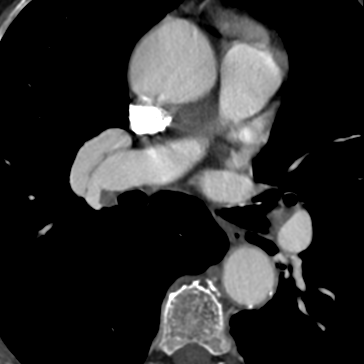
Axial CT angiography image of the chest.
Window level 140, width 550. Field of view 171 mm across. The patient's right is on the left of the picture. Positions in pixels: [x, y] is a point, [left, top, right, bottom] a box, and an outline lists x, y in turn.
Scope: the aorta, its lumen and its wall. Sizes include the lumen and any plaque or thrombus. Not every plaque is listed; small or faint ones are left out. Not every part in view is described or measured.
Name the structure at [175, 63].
Lumen of the proximal ascending aorta.
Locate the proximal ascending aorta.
Outline [176, 15, 190, 16, 212, 38, 217, 56, 216, 78, 209, 88, 193, 101, 157, 101, 144, 95, 134, 84, 134, 51, 141, 39].
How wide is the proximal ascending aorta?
42 x 39 mm.
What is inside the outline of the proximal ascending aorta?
Lumen: near 250 HU.
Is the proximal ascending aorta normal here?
Mild dilatation; no dissection or stenosis.
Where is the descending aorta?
Outline [246, 246, 259, 248, 269, 254, 276, 262, 280, 275, 279, 288, 273, 298, 265, 305, 251, 310, 238, 308, 229, 303, 221, 294, 217, 281, 218, 268, 224, 258, 236, 249].
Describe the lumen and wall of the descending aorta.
Lumen: outline [240, 248, 257, 249, 269, 260, 272, 285, 257, 302, 237, 301, 228, 294, 225, 286, 225, 267, 228, 258]. Non-calcified wall material: outline [223, 261, 226, 261, 223, 278, 227, 294, 238, 303, 244, 302, 244, 308, 229, 303, 218, 288, 218, 268], on the right side; [264, 301], on the left posterior side; outline [270, 260, 276, 262, 279, 268, 278, 289, 273, 285], on the left side. Wall calcification: [250, 306], along the posterior wall; [270, 293], on the left posterior side.
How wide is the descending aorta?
About 30 mm across.
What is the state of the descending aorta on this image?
No aneurysm, dissection or stenosis.